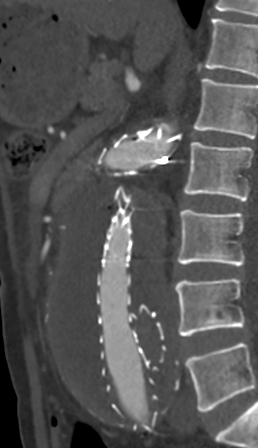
Sagittal CT angiography reformat of the abdominal aorta.
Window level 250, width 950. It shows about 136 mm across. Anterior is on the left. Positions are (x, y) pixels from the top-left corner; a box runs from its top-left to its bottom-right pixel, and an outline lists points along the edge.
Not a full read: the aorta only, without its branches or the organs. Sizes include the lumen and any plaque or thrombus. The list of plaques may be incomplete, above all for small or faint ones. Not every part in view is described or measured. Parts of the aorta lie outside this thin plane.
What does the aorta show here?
Abdominal aorta outline (165, 128) (173, 129) (170, 138) (175, 139) (171, 140) (172, 143) (162, 159) (146, 168) (138, 169) (137, 173) (111, 175) (113, 172) (121, 170) (107, 167) (105, 163) (106, 152) (119, 144) (129, 143) (128, 141) (118, 141) (121, 137) (145, 137) (151, 133) (160, 134): no aneurysm, dissection or stenosis, cut off-center by this plane. A stent is in place; its struts show as bright spots around the lumen.
Abdominal aorta (43, 177)-(180, 425): aneurysmal, greatest width here about 67 mm. Lumen: outline (114, 242) (122, 242) (123, 248) (131, 251) (125, 257) (128, 263) (122, 265) (128, 283) (124, 299) (129, 302) (124, 315) (141, 363) (147, 407) (143, 420) (133, 417) (122, 404) (102, 342) (99, 303) (106, 266) (103, 255). Non-calcified plaque or thrombus: (81, 245), about 40 HU.